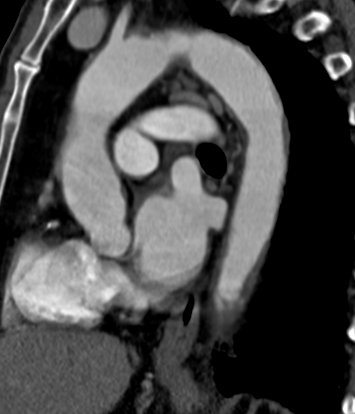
Oblique sagittal (candy-cane) CT angiogram reformat of the thoracic aorta.
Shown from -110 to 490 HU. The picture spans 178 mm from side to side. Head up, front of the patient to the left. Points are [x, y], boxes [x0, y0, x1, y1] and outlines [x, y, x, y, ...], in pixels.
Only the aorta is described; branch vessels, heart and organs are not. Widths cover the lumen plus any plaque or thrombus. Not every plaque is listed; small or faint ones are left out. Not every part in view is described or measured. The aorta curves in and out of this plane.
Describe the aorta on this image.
Aorta from the ascending part to the descending thoracic part outline [138, 25, 187, 25, 242, 45, 266, 70, 280, 99, 287, 128, 280, 196, 248, 297, 224, 327, 211, 314, 212, 286, 228, 249, 245, 169, 244, 141, 234, 110, 186, 56, 172, 59, 108, 125, 105, 149, 117, 182, 63, 182, 57, 167, 86, 60]: single lumen, without aneurysm or stenosis, up to about 29 mm wide on this picture. Non-calcified plaque or thrombus: outline [138, 25, 143, 25, 152, 31, 161, 28, 169, 28, 170, 31, 165, 34, 150, 32, 144, 37, 131, 31]; outline [174, 25, 178, 27, 187, 25, 199, 28, 200, 31, 188, 34, 173, 29]; outline [257, 260, 260, 261, 258, 272, 252, 281, 243, 308, 226, 326, 219, 326, 211, 314, 212, 298, 215, 299, 219, 310, 224, 307, 224, 301, 231, 305, 233, 301, 238, 300, 242, 283].